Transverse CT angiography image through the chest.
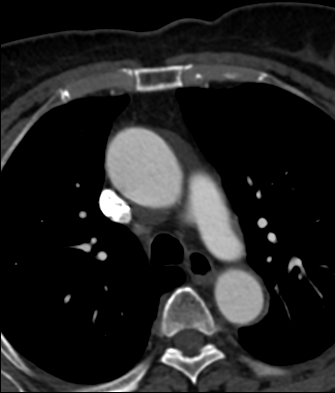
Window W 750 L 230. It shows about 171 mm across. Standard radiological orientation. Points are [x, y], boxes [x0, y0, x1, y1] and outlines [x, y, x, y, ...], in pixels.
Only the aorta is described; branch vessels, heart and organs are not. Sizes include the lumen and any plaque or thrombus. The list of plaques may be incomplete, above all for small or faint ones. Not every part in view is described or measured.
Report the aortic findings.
[{"segment": "ascending aorta", "location": "[106, 127, 181, 207]", "finding": "single lumen, without dissection or stenosis; this cut does not show the true width", "size": "short axis about 34 mm (oblique cut)", "lumen": "about 350 HU"},
{"segment": "descending thoracic aorta", "location": "[215, 270, 266, 324]", "finding": "not aneurysmal, dissected or narrowed", "size": "30 x 25 mm", "lumen": "about 340 HU"}]